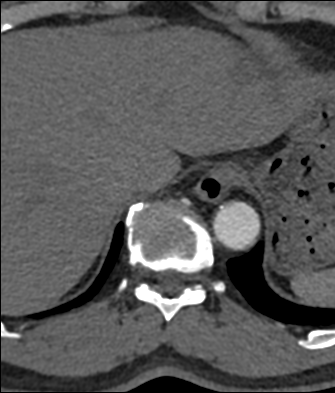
CT angiogram of the chest, axial slice.
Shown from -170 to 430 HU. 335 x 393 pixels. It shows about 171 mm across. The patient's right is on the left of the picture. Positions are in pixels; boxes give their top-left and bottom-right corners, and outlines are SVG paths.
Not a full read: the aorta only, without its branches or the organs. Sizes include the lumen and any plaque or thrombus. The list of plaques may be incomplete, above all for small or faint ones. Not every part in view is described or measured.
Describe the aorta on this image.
Descending thoracic aorta x1=216 y1=203 x2=257 y2=247: no aneurysm, dissection or stenosis, 23 x 22 mm. Contrast-filled lumen: near 240 HU.